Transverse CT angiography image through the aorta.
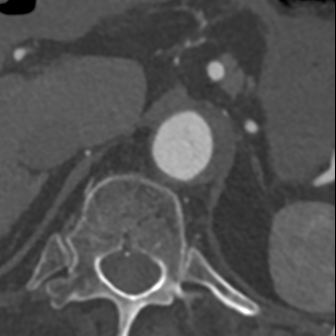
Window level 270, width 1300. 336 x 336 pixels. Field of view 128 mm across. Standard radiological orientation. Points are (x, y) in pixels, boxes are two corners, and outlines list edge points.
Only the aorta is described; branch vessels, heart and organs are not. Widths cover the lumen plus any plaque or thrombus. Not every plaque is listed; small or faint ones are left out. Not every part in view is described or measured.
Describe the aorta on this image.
Aorta: (152, 108)-(227, 183)
- finding: mildly dilated
- size: about 29 mm across
- lumen: (183, 146)
- non-calcified plaque or thrombus: outline (197, 108) (212, 111) (226, 125) (227, 155) (222, 165) (206, 181) (191, 183) (190, 180) (205, 169) (212, 155) (211, 128) (196, 111), along the left wall, near 40 HU